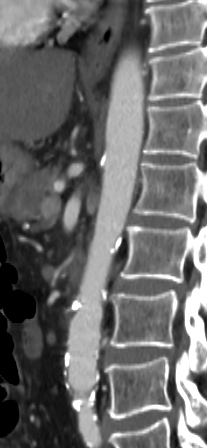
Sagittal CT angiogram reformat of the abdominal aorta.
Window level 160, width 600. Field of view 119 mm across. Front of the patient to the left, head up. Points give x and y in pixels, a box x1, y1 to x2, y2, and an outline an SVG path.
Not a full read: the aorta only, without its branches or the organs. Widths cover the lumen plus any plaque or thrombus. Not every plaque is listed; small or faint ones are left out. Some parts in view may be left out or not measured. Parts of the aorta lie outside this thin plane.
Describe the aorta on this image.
Aorta from the diaphragm to the abdominal part outline M127 56L138 62L142 91L138 184L130 193L121 243L105 274L106 308L100 309L104 331L92 406L75 402L66 386L65 311L81 291L87 269L86 242L102 199L101 159L112 90Z: single lumen, without aneurysm or stenosis, up to about 21 mm wide on this picture. Non-calcified wall material: (x=69, y=315); (x=90, y=240); (x=102, y=330). Calcified plaque: (x=67, y=357); (x=75, y=305); (x=77, y=402); (x=92, y=396); (x=104, y=295); (x=118, y=242).